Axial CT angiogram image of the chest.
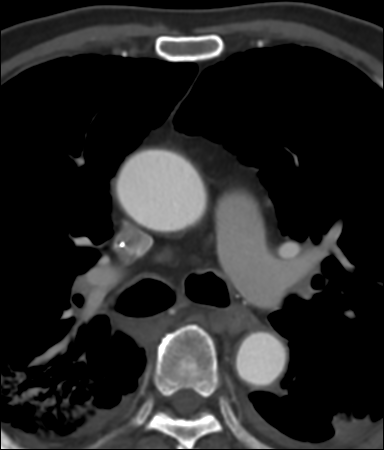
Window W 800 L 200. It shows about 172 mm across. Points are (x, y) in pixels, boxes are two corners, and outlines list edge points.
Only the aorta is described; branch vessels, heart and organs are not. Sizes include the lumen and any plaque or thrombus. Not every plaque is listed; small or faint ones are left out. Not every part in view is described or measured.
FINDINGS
Ascending aorta (116, 149)-(206, 231): slightly wide (borderline), with no dissection or stenosis, about 39 mm across.
Descending aorta (236, 332)-(285, 387): no aneurysm, dissection or stenosis, measuring 26 by 22 mm. Lumen: near 380 HU.
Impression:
Borderline calibre of the ascending aorta.